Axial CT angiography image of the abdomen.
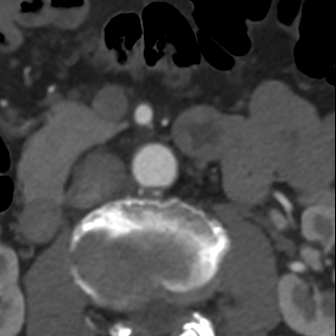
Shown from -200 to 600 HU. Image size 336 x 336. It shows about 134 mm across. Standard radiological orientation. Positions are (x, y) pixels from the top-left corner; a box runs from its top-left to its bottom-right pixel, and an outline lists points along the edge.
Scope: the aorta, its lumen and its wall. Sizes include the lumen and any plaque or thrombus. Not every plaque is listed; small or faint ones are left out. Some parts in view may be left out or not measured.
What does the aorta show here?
Abdominal aorta (135, 147)-(172, 184): not aneurysmal, dissected or narrowed, about 16 mm across. Patent lumen: about 340 HU.